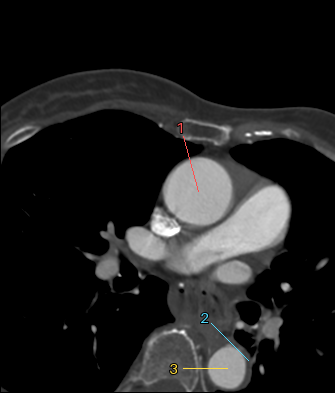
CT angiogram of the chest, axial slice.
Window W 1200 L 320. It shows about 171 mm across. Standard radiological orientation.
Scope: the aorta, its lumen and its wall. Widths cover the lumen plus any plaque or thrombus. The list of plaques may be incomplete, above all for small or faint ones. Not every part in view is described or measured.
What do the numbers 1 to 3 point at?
1. Contrast-filled lumen of the ascending aorta.
2. Non-calcified wall material in the descending thoracic aorta.
3. Contrast-filled lumen of the descending thoracic aorta.
No aneurysm, dissection or stenosis here. Atherosclerosis, with non-calcified plaque or thrombus.